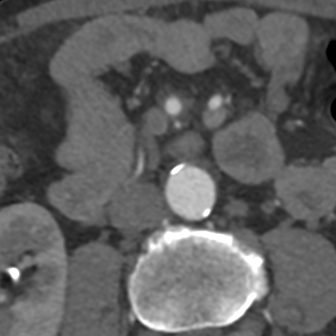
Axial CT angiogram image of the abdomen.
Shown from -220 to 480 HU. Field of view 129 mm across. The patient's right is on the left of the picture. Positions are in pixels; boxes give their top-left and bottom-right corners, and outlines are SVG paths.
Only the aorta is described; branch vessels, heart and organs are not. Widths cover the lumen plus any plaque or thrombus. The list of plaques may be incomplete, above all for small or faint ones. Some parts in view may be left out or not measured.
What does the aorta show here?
Abdominal aorta x1=166 y1=164 x2=214 y2=219: single lumen, without aneurysm or stenosis, measuring 22 by 19 mm. Contrast-filled lumen: near 300 HU. Wall calcification: (x=175, y=170), on the right anterior side; (x=206, y=212), along the left posterior wall.